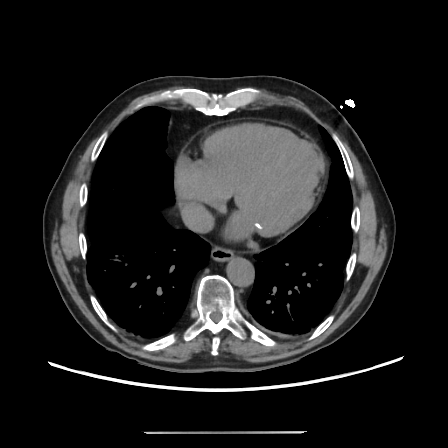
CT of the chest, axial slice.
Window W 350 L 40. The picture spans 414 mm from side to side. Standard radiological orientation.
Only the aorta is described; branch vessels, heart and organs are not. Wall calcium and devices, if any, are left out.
In view: descending thoracic aorta.
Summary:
Non-contrast CT. The aortic blood measures about 40 HU. No aortic aneurysm.